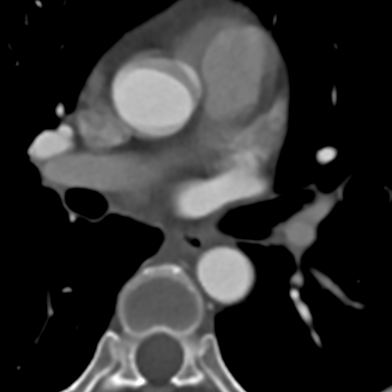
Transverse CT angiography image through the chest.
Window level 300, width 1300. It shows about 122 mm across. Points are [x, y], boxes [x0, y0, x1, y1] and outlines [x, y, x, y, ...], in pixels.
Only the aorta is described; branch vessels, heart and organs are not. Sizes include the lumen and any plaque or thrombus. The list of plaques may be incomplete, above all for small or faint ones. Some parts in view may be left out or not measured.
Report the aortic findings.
Ascending aorta outline [140, 60, 181, 60, 199, 76, 199, 95, 188, 119, 167, 135, 139, 132, 120, 117, 113, 104, 115, 76, 127, 64]: normal, measuring 28 by 24 mm.
Descending thoracic aorta outline [213, 248, 237, 250, 250, 265, 250, 285, 234, 301, 218, 301, 204, 290, 197, 278, 197, 264]: normal, about 17 mm across. Contrast-filled lumen: about 580 HU.